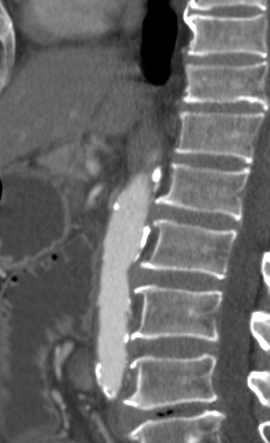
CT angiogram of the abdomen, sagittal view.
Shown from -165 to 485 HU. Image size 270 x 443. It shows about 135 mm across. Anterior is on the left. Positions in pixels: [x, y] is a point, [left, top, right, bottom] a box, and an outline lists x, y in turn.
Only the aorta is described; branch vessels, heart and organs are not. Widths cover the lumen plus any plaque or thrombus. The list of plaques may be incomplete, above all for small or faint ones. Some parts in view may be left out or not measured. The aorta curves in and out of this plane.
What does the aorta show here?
Abdominal aorta outline [144, 154, 155, 154, 162, 161, 158, 185, 147, 199, 151, 232, 130, 281, 134, 294, 128, 369, 121, 376, 121, 392, 101, 397, 94, 369, 97, 348, 92, 346, 97, 344, 94, 318, 100, 239, 110, 209, 133, 181]: not aneurysmal, dissected or narrowed, up to about 22 mm wide on this picture. Patent lumen: outline [142, 174, 149, 202, 140, 248, 126, 271, 128, 318, 121, 336, 126, 362, 116, 389, 103, 378, 105, 366, 97, 352, 98, 295, 107, 255, 104, 239, 113, 211, 121, 207, 118, 196]. Non-calcified wall material: [100, 262]; [130, 271]; outline [144, 154, 153, 154, 160, 159, 159, 165, 152, 169, 149, 176, 143, 172, 137, 173, 141, 168, 137, 162]. Calcified plaque: [98, 374]; [116, 206]; [126, 338]; [146, 230]; [156, 176].